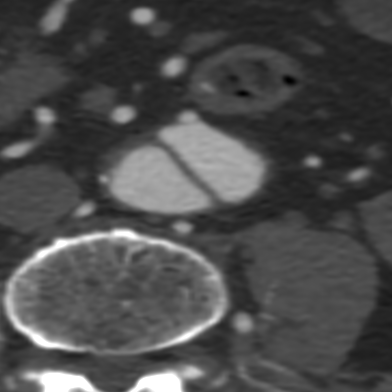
Axial CT angiogram image of the abdomen.
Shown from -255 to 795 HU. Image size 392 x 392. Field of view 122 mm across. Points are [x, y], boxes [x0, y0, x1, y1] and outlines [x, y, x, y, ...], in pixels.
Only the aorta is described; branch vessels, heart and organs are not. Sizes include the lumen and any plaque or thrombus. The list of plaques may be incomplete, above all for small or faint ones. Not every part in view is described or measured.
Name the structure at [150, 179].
True lumen of the abdominal aorta.
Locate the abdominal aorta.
[104, 121, 263, 212].
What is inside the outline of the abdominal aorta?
True lumen: outline [141, 147, 163, 149, 211, 203, 187, 212, 158, 212, 122, 202, 110, 185, 116, 180, 119, 162], about 410 HU. False lumen: outline [180, 121, 218, 131, 249, 149, 263, 163, 258, 186, 241, 199, 220, 199, 160, 139, 158, 134, 165, 127, 178, 125], near 430 HU. Non-calcified plaque or thrombus: outline [141, 134, 155, 134, 170, 150, 141, 146, 114, 163, 117, 149], near 60 HU.
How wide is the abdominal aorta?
Cut lengthwise, about 27 mm wide.
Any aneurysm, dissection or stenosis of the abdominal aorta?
Dissection.